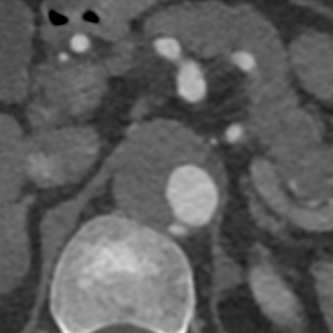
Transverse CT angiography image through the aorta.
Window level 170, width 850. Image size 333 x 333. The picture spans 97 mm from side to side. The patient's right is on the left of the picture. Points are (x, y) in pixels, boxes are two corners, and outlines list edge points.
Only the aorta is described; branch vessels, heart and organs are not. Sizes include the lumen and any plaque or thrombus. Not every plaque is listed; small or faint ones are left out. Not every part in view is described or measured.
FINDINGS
Aorta outline (151, 141) (174, 141) (200, 160) (216, 188) (216, 206) (204, 223) (151, 230) (137, 223) (120, 204) (120, 167) (137, 148): dissection, 30 x 26 mm. True lumen: outline (188, 164) (202, 169) (216, 188) (216, 206) (204, 223) (181, 221) (166, 197) (171, 174), on the left side, about 330 HU. False lumen: (144, 182), on the right side, about 60 HU.
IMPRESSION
Dissection of the aorta.